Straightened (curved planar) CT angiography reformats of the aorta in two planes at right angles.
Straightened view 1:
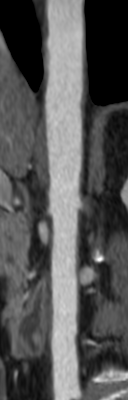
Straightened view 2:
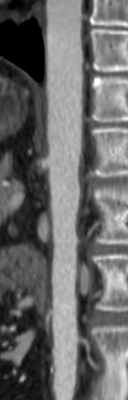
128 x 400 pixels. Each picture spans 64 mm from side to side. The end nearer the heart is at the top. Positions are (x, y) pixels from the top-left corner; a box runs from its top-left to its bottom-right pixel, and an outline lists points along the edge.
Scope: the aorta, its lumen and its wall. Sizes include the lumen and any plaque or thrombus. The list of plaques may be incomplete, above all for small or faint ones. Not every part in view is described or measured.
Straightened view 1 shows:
Aorta from the descending thoracic part to the abdominal part: outline (48, 0) (81, 0) (83, 32) (81, 78) (85, 81) (80, 99) (77, 191) (82, 202) (76, 215) (74, 257) (74, 344) (80, 397) (70, 399) (55, 399) (51, 384) (54, 227) (46, 211) (50, 175) (43, 124)
- finding: no aneurysm, dissection or stenosis
- size: greatest width here about 19 mm
- non-calcified plaque or thrombus: (46, 30), about 30 HU
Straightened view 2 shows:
Aorta from the descending thoracic part to the abdominal part: outline (48, 0) (81, 0) (84, 45) (77, 174) (83, 199) (75, 216) (77, 384) (71, 399) (57, 399) (49, 383) (54, 363) (55, 248) (48, 207) (49, 169) (44, 165) (49, 154) (43, 32) (48, 28)
- finding: not aneurysmal, dissected or narrowed
- size: greatest width here about 19 mm
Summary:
No aneurysm, dissection or stenosis here. Atherosclerosis, with non-calcified plaque or thrombus.